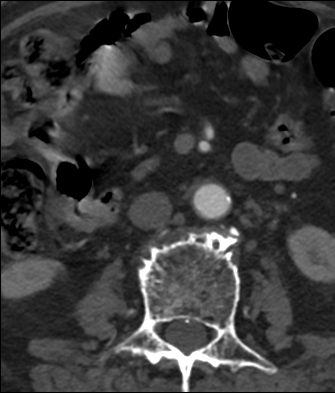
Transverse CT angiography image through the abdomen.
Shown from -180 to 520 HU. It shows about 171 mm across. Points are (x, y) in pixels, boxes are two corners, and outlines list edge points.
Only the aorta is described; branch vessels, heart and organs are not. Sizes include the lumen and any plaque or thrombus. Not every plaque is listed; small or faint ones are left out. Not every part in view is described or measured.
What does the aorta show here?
Abdominal aorta (195, 186)-(230, 215): no aneurysm, dissection or stenosis, 18 x 15 mm. Lumen: near 280 HU. Wall calcification: (228, 199), along the left wall.